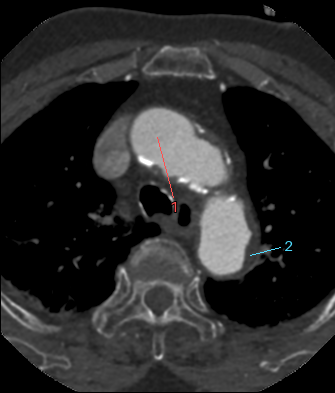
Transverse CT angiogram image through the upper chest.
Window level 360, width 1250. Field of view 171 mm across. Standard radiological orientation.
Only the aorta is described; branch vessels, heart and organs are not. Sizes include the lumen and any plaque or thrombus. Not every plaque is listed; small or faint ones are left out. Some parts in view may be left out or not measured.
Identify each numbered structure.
1. Patent lumen of the aortic arch.
2. Non-calcified wall material in the aortic arch.
No aneurysm, dissection or stenosis here. Non-calcified plaque or thrombus.